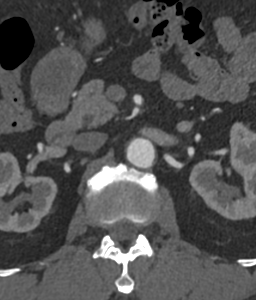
CT angiogram of the abdomen, axial slice.
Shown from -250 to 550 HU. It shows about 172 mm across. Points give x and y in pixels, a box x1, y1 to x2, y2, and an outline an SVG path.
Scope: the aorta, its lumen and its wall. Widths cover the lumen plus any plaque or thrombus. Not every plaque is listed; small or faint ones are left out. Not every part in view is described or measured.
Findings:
Abdominal aorta x1=127 y1=138 x2=154 y2=167: no aneurysm, dissection or stenosis, 20 x 19 mm.
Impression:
No aneurysm, dissection or stenosis here.